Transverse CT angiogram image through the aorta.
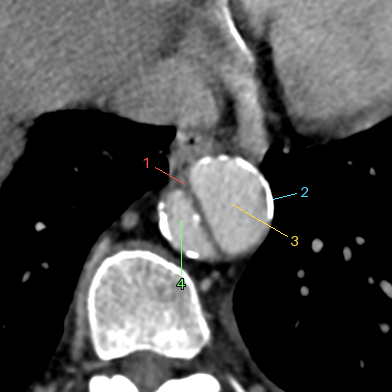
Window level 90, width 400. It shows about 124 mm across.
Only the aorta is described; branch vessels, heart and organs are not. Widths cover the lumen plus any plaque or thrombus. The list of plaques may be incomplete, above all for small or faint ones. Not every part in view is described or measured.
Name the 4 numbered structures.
1. Non-calcified plaque or thrombus in the aorta.
2. Calcified plaque in the aorta.
3. False lumen of the aorta.
4. True lumen of the aorta.
Dissection of the aorta. Aortic wall calcification.